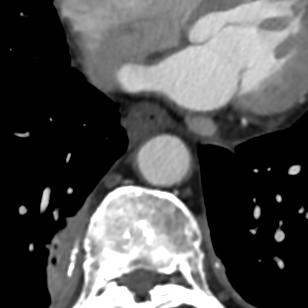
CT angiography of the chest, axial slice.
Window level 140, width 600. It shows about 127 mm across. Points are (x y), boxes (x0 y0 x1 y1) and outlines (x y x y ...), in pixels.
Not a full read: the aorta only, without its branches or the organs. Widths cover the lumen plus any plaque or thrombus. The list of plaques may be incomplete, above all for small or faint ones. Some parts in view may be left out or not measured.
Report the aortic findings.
Descending thoracic aorta (139 137 187 183): no aneurysm, dissection or stenosis, about 20 mm across. Contrast-filled lumen: near 260 HU.